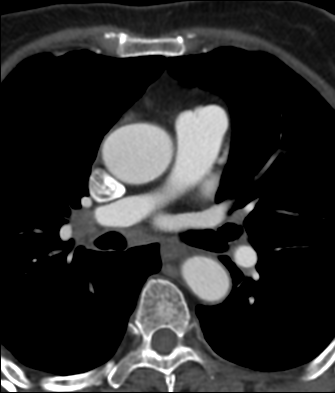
Transverse CT angiogram image through the chest.
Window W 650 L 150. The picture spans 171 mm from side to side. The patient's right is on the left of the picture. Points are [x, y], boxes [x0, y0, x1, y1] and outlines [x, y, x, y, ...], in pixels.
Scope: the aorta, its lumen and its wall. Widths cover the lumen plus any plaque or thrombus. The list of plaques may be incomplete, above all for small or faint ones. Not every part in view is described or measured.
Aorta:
Ascending aorta [103, 124, 172, 182]: not aneurysmal, dissected or narrowed, about 33 mm across. Contrast-filled lumen: near 300 HU.
Descending aorta [183, 257, 228, 299]: not aneurysmal, dissected or narrowed, about 19 mm wide, cut at a slant. Contrast-filled lumen: about 300 HU.
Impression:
No aneurysm, dissection or stenosis here.